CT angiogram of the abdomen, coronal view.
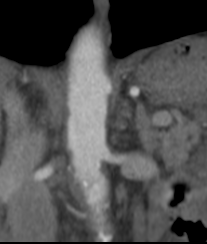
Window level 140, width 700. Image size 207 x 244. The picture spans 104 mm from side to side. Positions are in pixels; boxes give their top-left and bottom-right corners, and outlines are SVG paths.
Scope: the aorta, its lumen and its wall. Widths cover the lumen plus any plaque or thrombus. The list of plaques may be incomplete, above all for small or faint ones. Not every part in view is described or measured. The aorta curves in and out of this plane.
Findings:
Aorta from the descending thoracic part to the abdominal part x1=65 y1=33 x2=114 y2=241: not aneurysmal, dissected or narrowed, up to about 20 mm wide on this picture. Contrast-filled lumen: (x=87, y=108), about 270 HU. Non-calcified wall material: outline M74 177L81 183L85 203L78 197L80 194L72 182Z; outline M103 160L113 192L109 199L114 204L113 231L106 232L98 226L94 233L90 216L84 209L87 205L92 206L95 220L103 222L106 179L99 169Z.
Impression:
No aneurysm, dissection or stenosis here. Atherosclerosis, with non-calcified plaque or thrombus.